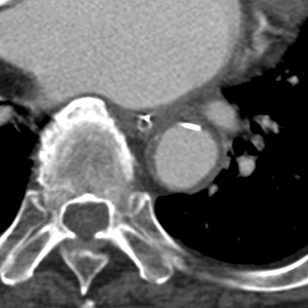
Axial CT angiogram image of the chest.
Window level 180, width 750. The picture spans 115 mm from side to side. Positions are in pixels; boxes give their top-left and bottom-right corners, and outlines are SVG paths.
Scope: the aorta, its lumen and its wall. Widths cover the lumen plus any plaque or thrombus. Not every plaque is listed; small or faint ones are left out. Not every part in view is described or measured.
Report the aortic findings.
Descending aorta x1=145 y1=117 x2=221 y2=193: not aneurysmal, dissected or narrowed, about 29 mm across. Lumen: (x=184, y=157), near 290 HU. Non-calcified plaque or thrombus: outline M149 141L158 143L151 157L155 164L154 176L145 162V148Z, on the right side; outline M176 117L181 118L176 125L160 134L155 131L158 126Z, on the right anterior side; outline M218 152L221 153V162L208 184L191 193L175 192L176 189L196 185L209 174L215 166Z, on the left posterior side. Wall calcification: (x=190, y=126), along the anterior wall.